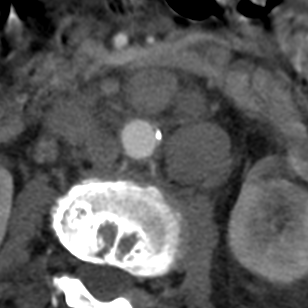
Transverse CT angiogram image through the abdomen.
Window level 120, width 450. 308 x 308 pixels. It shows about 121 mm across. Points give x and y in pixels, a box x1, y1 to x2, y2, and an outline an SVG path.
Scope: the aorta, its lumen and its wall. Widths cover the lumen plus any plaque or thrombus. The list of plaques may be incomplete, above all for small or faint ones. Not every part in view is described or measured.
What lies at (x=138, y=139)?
Contrast-filled lumen of the abdominal aorta.
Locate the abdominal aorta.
x1=115 y1=117 x2=160 y2=162.
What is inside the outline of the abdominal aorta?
Contrast-filled lumen: outline M132 120H144L155 128L153 136L156 143L145 158L131 157L123 148L122 130Z, about 200 HU. Non-calcified plaque or thrombus: (x=118, y=141), on the right side, about 50 HU.
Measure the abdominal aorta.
About 18 mm across.
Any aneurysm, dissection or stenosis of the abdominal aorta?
Not aneurysmal, dissected or narrowed.